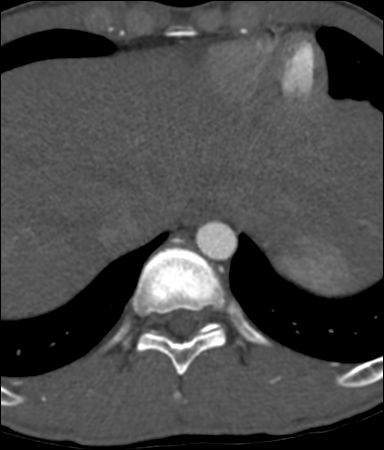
Axial CT angiography image of the aorta.
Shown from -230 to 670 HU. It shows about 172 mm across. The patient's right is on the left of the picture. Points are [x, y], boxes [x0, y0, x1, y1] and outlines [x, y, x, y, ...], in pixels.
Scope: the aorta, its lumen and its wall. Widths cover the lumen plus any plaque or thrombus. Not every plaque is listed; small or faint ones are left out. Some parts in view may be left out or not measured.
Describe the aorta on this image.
Aorta [197, 224, 234, 258]: normal, about 17 mm across. Patent lumen: about 400 HU.